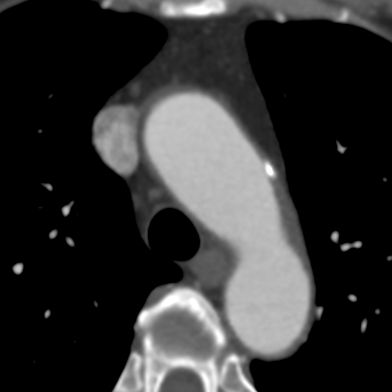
Axial CT angiography image of the upper chest.
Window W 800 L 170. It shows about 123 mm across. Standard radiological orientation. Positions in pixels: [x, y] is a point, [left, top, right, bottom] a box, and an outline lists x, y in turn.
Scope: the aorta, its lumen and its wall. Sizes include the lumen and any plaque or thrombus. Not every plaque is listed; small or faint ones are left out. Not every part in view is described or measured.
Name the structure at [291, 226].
Non-calcified wall material in the aortic arch.
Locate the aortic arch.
Outline [184, 93, 208, 97, 226, 112, 247, 142, 269, 160, 297, 211, 307, 256, 307, 310, 301, 331, 279, 351, 256, 351, 236, 334, 227, 316, 227, 288, 240, 262, 240, 252, 178, 199, 148, 154, 146, 123, 152, 110, 168, 97].
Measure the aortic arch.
Seen along its length, about 28 mm in width.
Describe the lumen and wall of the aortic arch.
Lumen: about 350 HU. Non-calcified wall material: [291, 226]. Wall calcification: [269, 170].
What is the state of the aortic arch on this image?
Single lumen, without aneurysm or stenosis.